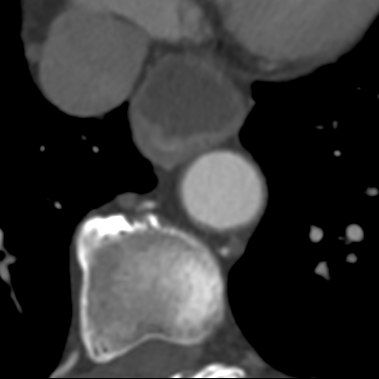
CT angiography of the chest, axial slice.
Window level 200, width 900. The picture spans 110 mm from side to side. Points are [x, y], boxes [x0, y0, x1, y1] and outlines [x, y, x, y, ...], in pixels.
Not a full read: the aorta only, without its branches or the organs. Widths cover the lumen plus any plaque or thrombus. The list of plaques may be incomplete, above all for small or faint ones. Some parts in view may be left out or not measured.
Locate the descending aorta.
[185, 154, 257, 224].
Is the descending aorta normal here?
Single lumen, without aneurysm or stenosis.
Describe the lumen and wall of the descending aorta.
Lumen: near 340 HU.
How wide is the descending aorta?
Diameter about 21 mm.